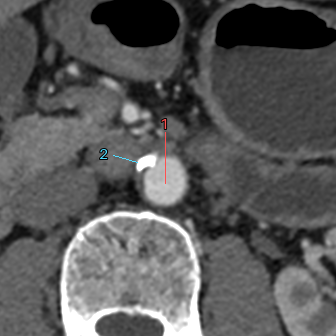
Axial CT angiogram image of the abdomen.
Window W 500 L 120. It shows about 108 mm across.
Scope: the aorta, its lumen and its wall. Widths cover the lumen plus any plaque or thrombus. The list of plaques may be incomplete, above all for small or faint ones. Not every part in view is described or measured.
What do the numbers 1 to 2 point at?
1. Patent lumen of the abdominal aorta.
2. Calcified plaque in the abdominal aorta.
No aneurysm, dissection or stenosis here. Atherosclerosis, with calcified plaque.